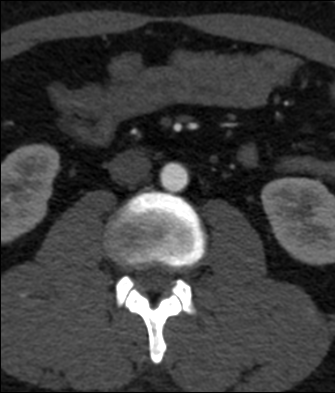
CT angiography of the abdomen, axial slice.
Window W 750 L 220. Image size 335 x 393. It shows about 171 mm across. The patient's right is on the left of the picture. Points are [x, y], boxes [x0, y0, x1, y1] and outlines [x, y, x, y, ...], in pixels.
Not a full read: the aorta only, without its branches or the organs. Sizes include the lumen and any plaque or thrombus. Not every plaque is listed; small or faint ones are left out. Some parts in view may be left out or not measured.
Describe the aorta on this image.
Abdominal aorta [161, 164, 186, 190]: not aneurysmal, dissected or narrowed, measuring 14 by 13 mm. Contrast-filled lumen: about 370 HU.